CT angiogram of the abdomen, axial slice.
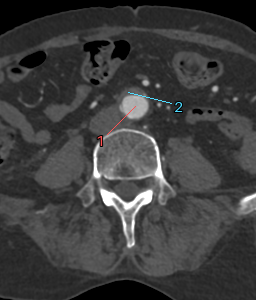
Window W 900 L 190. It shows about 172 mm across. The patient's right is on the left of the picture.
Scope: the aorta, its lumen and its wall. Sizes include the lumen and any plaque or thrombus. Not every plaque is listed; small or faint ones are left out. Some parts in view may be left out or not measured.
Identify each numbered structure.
1. Contrast-filled lumen of the abdominal aorta.
2. Non-calcified wall material in the abdominal aorta.
No aneurysm, dissection or stenosis here. Atherosclerosis, with non-calcified plaque or thrombus.